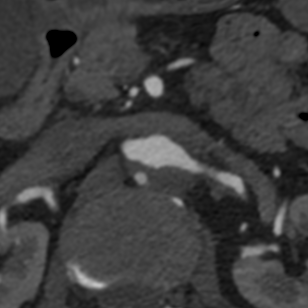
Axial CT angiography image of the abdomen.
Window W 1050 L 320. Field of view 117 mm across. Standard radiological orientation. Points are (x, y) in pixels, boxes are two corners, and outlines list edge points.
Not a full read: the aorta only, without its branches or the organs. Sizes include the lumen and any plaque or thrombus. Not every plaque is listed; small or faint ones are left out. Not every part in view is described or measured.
Aorta:
Abdominal aorta (131, 135)-(190, 189): dissected, with a true and a false lumen, measuring 25 by 20 mm. True lumen: (157, 151), on the anterior side, about 450 HU. False lumen: outline (131, 161) (156, 170) (163, 167) (186, 170) (190, 172) (190, 183) (182, 189) (165, 189) (161, 185) (140, 183) (131, 173), along the posterior wall, about 50 HU.
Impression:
Dissection of the abdominal aorta.